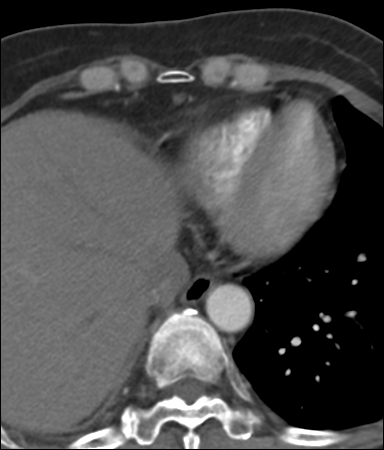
Axial CT angiogram image of the chest.
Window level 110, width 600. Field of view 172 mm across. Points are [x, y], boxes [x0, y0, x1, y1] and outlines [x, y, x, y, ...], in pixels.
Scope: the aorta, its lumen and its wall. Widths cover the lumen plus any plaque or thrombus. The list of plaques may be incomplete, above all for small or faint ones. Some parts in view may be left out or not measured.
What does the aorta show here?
Descending thoracic aorta outline [219, 287, 237, 288, 248, 297, 248, 320, 237, 329, 226, 330, 210, 318, 207, 300]: no aneurysm, dissection or stenosis, measuring 20 by 19 mm.